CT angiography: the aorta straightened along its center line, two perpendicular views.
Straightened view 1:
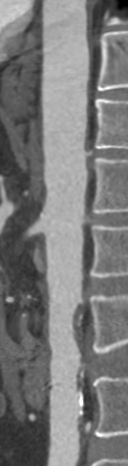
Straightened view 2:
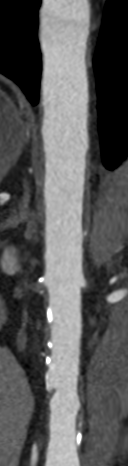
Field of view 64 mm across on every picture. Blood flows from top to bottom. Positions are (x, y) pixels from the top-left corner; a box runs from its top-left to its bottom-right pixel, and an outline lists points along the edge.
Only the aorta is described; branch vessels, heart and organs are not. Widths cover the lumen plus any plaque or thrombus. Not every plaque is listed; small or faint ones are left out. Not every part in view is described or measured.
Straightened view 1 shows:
Aorta from the descending thoracic part to the abdominal part (36, 0)-(88, 465): not aneurysmal, dissected or narrowed, up to about 22 mm wide on this picture. Non-calcified plaque or thrombus: outline (78, 305) (83, 306) (82, 313) (77, 317) (77, 327) (82, 333) (82, 340) (79, 342) (74, 339) (72, 326) (73, 315); (79, 384); (80, 347). Wall calcification: (81, 402).
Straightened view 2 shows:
Aorta from the descending thoracic part to the abdominal part (31, 0)-(89, 465): no aneurysm, dissection or stenosis, up to about 23 mm wide on this picture. Non-calcified plaque or thrombus: (39, 287); (79, 389). Wall calcification: (48, 360); (49, 315); (79, 437).
Summary:
No aneurysm, dissection or stenosis here. Atherosclerosis, with calcified plaque and non-calcified plaque or thrombus.